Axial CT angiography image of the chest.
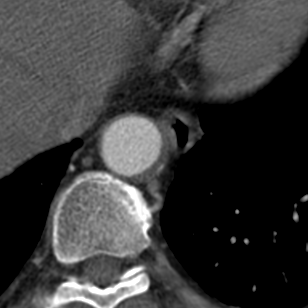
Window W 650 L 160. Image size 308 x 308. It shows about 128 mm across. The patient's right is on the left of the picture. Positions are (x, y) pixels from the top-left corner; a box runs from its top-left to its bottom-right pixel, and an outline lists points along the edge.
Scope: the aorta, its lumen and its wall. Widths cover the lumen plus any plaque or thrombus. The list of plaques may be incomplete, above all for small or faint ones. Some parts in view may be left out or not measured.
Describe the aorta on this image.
[{"segment": "descending aorta", "location": "(103, 116)-(160, 175)", "finding": "not aneurysmal, dissected or narrowed", "size": "about 25 mm across", "contrast-filled lumen": "about 270 HU"}]